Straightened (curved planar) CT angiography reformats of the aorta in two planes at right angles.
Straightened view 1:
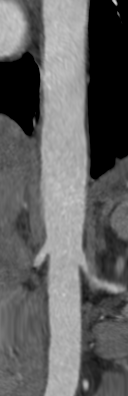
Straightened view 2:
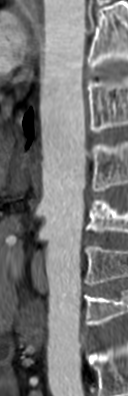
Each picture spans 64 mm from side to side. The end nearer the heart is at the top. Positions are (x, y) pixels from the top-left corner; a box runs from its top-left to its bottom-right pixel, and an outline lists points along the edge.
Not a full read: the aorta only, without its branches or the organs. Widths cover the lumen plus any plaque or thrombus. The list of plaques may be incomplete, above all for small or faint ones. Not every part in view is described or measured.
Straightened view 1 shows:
Aorta from the descending thoracic part to the abdominal part (41, 0)-(86, 395): no aneurysm, dissection or stenosis, greatest width here about 22 mm.
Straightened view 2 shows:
Aorta from the descending thoracic part to the abdominal part (40, 0)-(85, 395): no aneurysm, dissection or stenosis, greatest width here about 21 mm.
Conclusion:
No aneurysm, dissection or stenosis here.